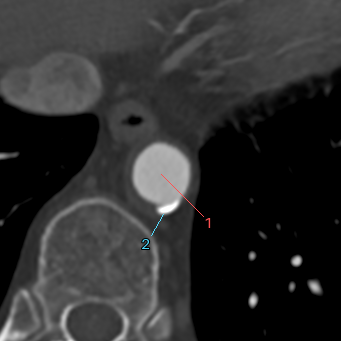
CT angiography of the chest, axial slice.
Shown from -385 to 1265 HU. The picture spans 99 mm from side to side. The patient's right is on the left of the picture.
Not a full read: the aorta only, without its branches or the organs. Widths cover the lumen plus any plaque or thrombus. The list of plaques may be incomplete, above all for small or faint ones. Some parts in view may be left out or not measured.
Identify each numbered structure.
1. Lumen of the descending thoracic aorta.
2. Wall calcification in the descending thoracic aorta.
No aneurysm, dissection or stenosis here. Atherosclerosis, with calcified plaque.